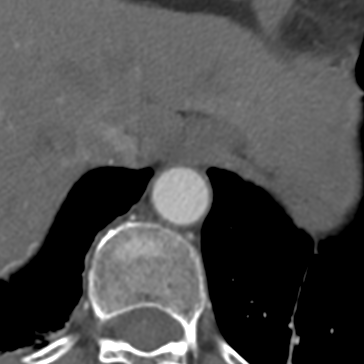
Transverse CT angiogram image through the aorta.
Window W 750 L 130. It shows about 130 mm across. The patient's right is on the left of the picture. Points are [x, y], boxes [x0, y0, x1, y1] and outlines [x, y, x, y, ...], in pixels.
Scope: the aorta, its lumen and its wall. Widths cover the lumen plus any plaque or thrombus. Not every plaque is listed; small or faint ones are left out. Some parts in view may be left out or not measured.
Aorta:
Aorta [152, 167, 209, 224]: not aneurysmal, dissected or narrowed, diameter about 21 mm.
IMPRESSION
No aneurysm, dissection or stenosis here.